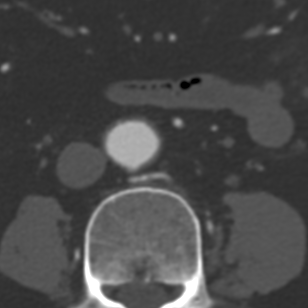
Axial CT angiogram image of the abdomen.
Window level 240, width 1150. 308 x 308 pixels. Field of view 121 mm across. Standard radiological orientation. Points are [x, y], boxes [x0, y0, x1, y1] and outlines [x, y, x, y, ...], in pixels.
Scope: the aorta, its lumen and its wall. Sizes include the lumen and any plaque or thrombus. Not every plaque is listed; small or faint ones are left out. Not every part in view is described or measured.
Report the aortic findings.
Abdominal aorta [104, 120, 160, 170]: single lumen, without aneurysm or stenosis, 22 x 20 mm.